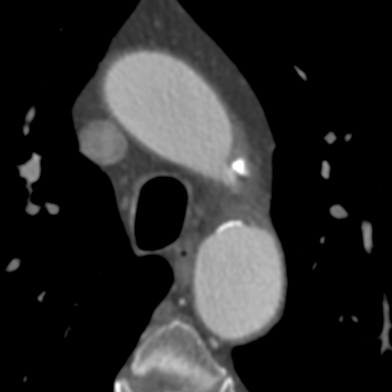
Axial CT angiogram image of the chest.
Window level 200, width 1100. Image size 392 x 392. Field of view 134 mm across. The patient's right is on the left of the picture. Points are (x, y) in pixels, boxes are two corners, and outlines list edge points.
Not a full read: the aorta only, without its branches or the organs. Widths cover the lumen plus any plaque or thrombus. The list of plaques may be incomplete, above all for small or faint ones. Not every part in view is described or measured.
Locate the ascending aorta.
Outline (139, 53) (170, 57) (190, 69) (208, 87) (229, 126) (227, 155) (231, 159) (245, 157) (249, 161) (249, 171) (245, 175) (225, 179) (178, 162) (148, 146) (121, 122) (107, 99) (107, 77) (121, 59).
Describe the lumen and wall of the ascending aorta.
Contrast-filled lumen: near 370 HU. Wall calcification: (238, 165).
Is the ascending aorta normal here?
Single lumen, without aneurysm or stenosis.
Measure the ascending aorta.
Cut lengthwise, about 29 mm wide.
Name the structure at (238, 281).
Contrast-filled lumen of the descending aorta.
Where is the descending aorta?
(195, 219)-(280, 338).
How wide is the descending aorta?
About 30 mm wide, cut at a slant.
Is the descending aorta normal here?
Not aneurysmal, dissected or narrowed.
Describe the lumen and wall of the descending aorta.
Contrast-filled lumen: about 400 HU. Wall calcification: (230, 224), on the anterior side.